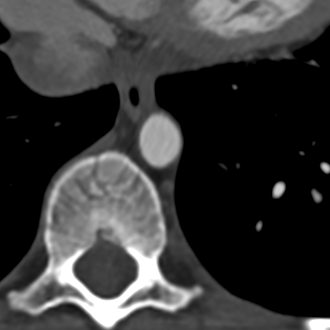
Axial CT angiography image of the aorta.
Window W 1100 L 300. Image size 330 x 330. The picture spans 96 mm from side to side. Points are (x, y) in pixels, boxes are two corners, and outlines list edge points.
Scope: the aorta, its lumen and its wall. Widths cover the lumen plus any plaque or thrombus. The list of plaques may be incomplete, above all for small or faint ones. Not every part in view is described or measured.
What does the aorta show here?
Aorta: (142, 118)-(178, 168)
- finding: not aneurysmal, dissected or narrowed
- size: about 11 mm wide, cut at a slant